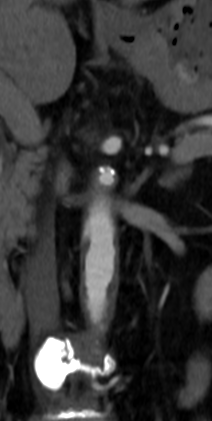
CT angiogram of the abdomen, coronal view.
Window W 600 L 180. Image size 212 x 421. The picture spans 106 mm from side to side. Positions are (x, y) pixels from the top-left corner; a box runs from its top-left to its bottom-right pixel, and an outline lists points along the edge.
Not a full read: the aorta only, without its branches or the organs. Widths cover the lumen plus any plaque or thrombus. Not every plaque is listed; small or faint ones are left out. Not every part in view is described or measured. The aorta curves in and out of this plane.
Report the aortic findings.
Abdominal aorta (85, 203)-(112, 317): no aneurysm, dissection or stenosis, greatest width here about 14 mm.